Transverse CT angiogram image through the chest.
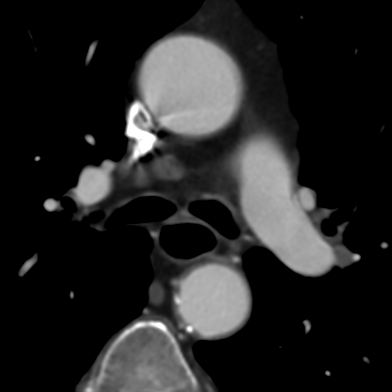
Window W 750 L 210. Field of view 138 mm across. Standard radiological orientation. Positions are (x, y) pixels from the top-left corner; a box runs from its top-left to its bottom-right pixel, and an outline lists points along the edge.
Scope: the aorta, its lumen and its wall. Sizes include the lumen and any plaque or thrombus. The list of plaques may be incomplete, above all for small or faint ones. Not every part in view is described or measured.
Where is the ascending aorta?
(139, 36)-(239, 134).
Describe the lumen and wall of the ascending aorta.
Contrast-filled lumen: about 330 HU.
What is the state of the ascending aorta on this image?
Borderline calibre; not dissected or narrowed.
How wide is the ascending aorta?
36 x 34 mm.
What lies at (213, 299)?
Contrast-filled lumen of the descending thoracic aorta.
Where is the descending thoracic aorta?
(173, 265)-(248, 336).
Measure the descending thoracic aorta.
About 26 mm across.
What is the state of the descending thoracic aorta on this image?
No aneurysm, dissection or stenosis.
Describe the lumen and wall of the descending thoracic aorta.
Contrast-filled lumen: near 350 HU. Calcified plaque: (189, 328), on the right posterior side.